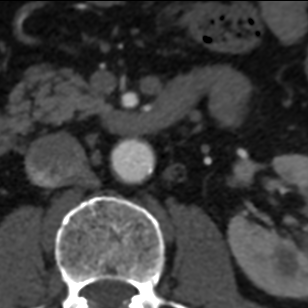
Axial CT angiography image of the abdomen.
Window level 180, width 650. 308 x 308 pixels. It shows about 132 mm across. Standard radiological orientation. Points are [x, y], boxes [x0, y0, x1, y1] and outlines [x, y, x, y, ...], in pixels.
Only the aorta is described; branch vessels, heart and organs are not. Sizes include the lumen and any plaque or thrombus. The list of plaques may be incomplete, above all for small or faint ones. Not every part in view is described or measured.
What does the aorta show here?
Abdominal aorta [112, 141, 153, 181]: no aneurysm, dissection or stenosis, 18 x 17 mm. Lumen: near 270 HU.